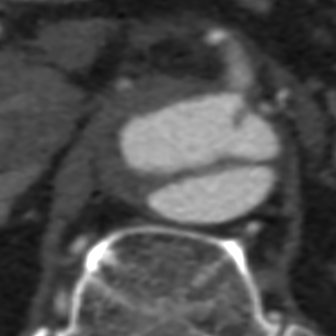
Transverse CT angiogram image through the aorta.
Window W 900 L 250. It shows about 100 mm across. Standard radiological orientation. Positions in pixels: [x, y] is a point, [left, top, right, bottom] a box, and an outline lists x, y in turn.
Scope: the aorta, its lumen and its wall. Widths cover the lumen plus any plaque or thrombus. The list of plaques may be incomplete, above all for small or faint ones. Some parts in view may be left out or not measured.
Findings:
Aorta [95, 82, 278, 224]: dissection, with two lumens, 56 x 43 mm. True lumen: [217, 196], on the left posterior side. False lumen: outline [204, 95, 239, 102, 242, 107, 233, 119, 235, 124, 244, 113, 257, 115, 276, 136, 278, 150, 271, 157, 260, 159, 226, 155, 210, 164, 170, 173, 141, 171, 127, 163, 120, 145, 121, 133, 137, 115], on the left anterior side, about 410 HU. Non-calcified plaque or thrombus: outline [152, 82, 224, 84, 266, 115, 204, 94, 137, 114, 121, 130, 123, 158, 141, 172, 170, 174, 226, 156, 248, 162, 150, 193, 148, 206, 165, 222, 123, 209, 95, 165, 104, 116, 123, 95], along the right wall; [272, 163], on the left side.
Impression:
Dissection of the aorta.